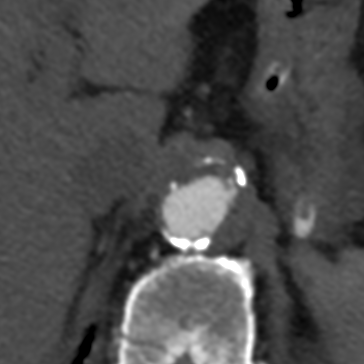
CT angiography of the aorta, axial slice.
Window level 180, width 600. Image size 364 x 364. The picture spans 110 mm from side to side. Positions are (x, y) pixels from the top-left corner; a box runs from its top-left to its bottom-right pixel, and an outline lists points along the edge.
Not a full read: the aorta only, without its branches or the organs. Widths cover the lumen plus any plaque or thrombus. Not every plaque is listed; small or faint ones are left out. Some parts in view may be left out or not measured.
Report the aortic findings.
Aorta: (158, 155)-(252, 250)
- finding: stenosis
- size: about 29 mm across
- patent lumen: outline (203, 178) (216, 178) (225, 189) (235, 191) (224, 215) (205, 236) (172, 234) (162, 213) (167, 196) (176, 187), taking 40% of the vessel's area
- non-calcified plaque or thrombus: outline (210, 162) (226, 166) (228, 174) (222, 180) (202, 177) (180, 186) (175, 179) (183, 169) (199, 164) (207, 167), on the anterior side; outline (247, 189) (252, 191) (252, 214) (243, 236) (225, 248) (210, 250) (209, 234) (222, 221) (236, 192), on the left posterior side
- wall calcification: (202, 243), on the right posterior side; (241, 180), on the left anterior side